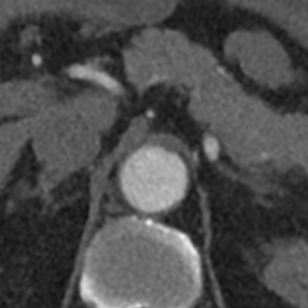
CT angiogram of the aorta, axial slice.
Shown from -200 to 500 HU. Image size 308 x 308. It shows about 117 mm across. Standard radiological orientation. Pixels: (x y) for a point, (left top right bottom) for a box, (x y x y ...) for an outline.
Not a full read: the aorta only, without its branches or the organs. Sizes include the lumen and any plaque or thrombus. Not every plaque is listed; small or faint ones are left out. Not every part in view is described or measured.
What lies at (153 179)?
Patent lumen of the aorta.
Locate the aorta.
(122 148 184 210).
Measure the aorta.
24 x 24 mm.
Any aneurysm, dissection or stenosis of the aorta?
Single lumen, without aneurysm or stenosis.
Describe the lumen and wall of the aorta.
Patent lumen: near 270 HU.